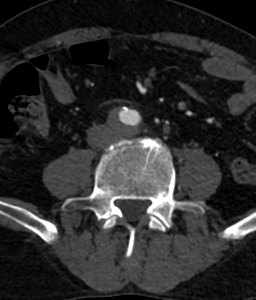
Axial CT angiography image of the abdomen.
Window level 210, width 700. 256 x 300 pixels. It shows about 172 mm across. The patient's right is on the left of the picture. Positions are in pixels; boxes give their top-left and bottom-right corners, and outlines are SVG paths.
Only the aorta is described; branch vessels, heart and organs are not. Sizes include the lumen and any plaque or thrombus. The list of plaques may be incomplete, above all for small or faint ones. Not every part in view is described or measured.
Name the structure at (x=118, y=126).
Non-calcified wall material in the abdominal aorta.
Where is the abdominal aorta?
x1=108 y1=107 x2=139 y2=135.
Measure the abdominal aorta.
23 x 18 mm.
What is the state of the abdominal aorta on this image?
Dissected segment.
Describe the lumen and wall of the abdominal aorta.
True lumen: outline M122 109L126 111L128 109L135 110L139 115V121L133 125L122 122L119 119V112Z, on the left anterior side. Non-calcified wall material: (x=118, y=126), on the right posterior side, about 70 HU. Wall calcification: (x=125, y=108), along the anterior wall.